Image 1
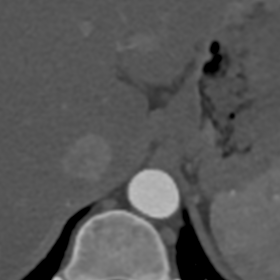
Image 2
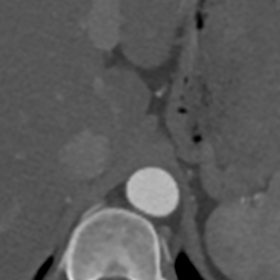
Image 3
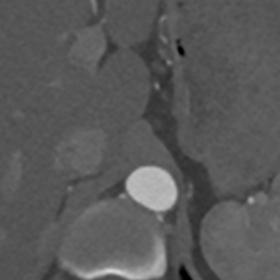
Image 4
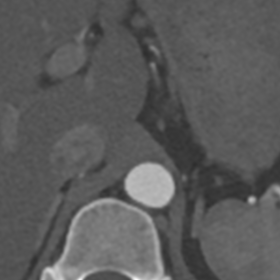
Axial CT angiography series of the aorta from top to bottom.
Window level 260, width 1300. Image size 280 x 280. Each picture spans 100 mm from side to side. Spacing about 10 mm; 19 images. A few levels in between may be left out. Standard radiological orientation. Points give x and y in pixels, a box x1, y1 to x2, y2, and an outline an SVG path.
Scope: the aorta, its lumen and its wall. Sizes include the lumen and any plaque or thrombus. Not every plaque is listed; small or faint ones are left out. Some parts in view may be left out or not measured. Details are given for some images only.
Image 2. Aorta x1=128 y1=170 x2=176 y2=214: normal, measuring 18 by 16 mm.
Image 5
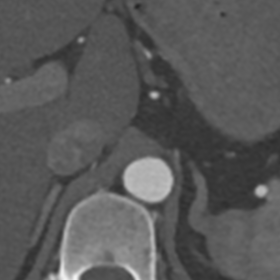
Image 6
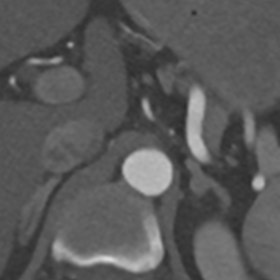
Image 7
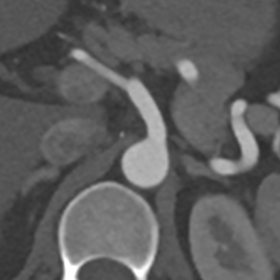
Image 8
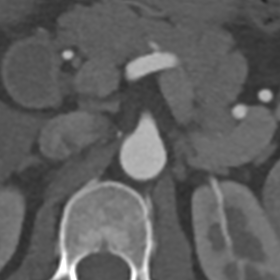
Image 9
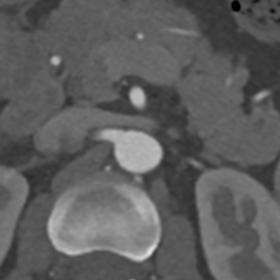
Image 6. Aorta x1=124 y1=151 x2=170 y2=193: normal, diameter about 16 mm.
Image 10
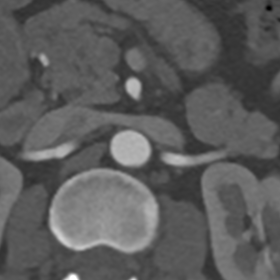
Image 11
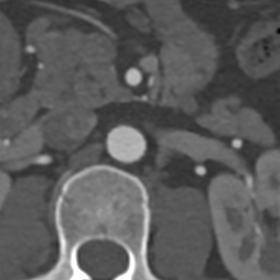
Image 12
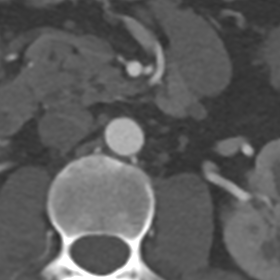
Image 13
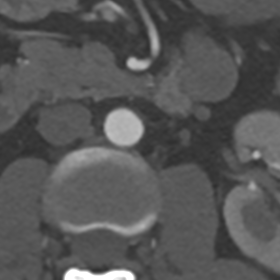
Image 12. Abdominal aorta x1=107 y1=119 x2=140 y2=152: normal, measuring 13 by 12 mm.
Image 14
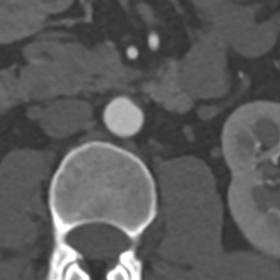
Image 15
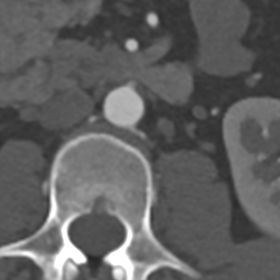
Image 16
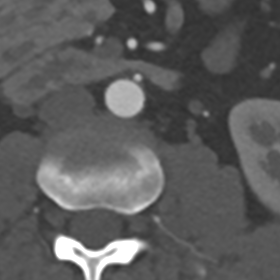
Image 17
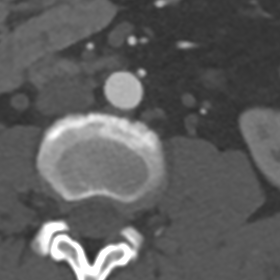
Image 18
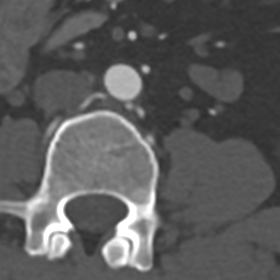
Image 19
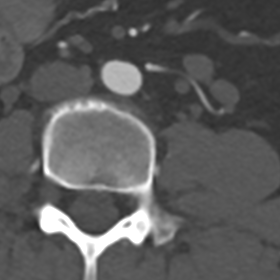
Image 18. Abdominal aorta x1=105 y1=67 x2=138 y2=98: unremarkable, about 12 mm across.
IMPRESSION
Normal aorta on these images.